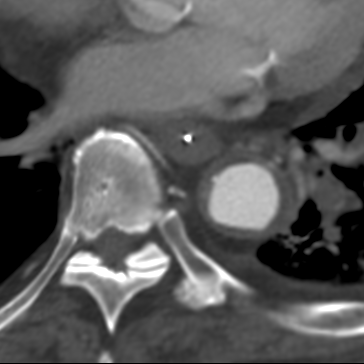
Transverse CT angiogram image through the chest.
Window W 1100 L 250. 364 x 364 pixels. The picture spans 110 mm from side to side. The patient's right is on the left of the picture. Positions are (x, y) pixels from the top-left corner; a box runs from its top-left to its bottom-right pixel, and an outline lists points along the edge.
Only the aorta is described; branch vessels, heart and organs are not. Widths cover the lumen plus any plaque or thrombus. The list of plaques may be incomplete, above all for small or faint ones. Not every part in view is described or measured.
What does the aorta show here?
Descending thoracic aorta: (199, 155)-(289, 234)
- finding: not aneurysmal, dissected or narrowed
- size: measuring 28 by 24 mm
- contrast-filled lumen: outline (249, 163) (264, 167) (277, 187) (275, 214) (259, 230) (219, 223) (207, 209) (214, 179) (228, 167), near 520 HU
- non-calcified wall material: outline (233, 155) (254, 155) (258, 161) (237, 163) (220, 171) (213, 168), on the anterior side; outline (273, 171) (280, 172) (289, 190) (286, 212) (276, 224) (271, 221) (278, 208), along the left wall